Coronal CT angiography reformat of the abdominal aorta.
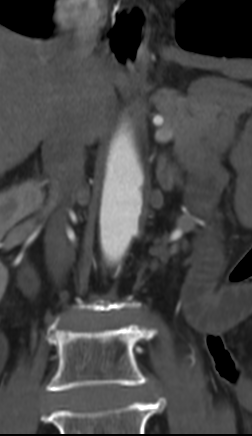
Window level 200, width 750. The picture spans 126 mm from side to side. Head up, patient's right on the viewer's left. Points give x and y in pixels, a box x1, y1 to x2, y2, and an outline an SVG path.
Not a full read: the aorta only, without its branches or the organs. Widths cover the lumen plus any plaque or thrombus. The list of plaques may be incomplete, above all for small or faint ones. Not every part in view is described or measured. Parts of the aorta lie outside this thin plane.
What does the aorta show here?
[{"segment": "abdominal aorta", "location": "outline M121 125H126L131 133L143 174L140 186L141 210L137 219V234L131 238L120 259L117 262H111L105 257L102 249L99 212L107 156L111 141Z", "finding": "not aneurysmal, dissected or narrowed", "size": "up to about 20 mm wide on this picture"}]